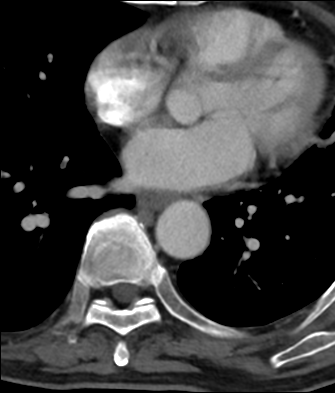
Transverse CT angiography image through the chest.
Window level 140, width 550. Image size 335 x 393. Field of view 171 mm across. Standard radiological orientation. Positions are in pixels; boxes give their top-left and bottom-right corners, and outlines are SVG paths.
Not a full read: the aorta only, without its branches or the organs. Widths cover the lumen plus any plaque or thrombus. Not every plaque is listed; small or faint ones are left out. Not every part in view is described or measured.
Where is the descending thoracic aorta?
x1=157 y1=202 x2=207 y2=256.
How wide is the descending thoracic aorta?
Measuring 29 by 26 mm.
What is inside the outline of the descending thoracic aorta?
Lumen: near 220 HU.
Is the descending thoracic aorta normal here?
Single lumen, without aneurysm or stenosis.